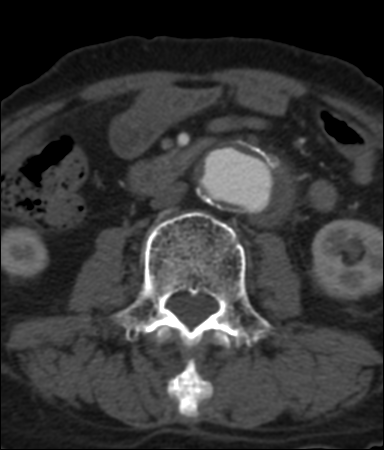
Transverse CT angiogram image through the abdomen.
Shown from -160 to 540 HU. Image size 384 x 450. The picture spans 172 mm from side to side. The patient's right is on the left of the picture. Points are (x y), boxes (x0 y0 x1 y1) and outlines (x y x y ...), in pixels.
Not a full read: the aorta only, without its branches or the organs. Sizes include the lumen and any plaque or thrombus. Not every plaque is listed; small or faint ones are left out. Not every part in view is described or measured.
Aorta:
Abdominal aorta (192 141 294 225): aneurysmal dilatation, measuring 49 by 32 mm. Contrast-filled lumen: outline (228 147 252 156 267 166 272 183 267 204 260 210 250 211 240 204 211 199 201 182 206 172 206 157 213 150), on the right side. Non-calcified wall material: (198 172), on the right side; (243 149), on the anterior side; (281 200), on the left posterior side. Calcified plaque: (208 200), along the right posterior wall.
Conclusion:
Aneurysm of the abdominal aorta. Calcified plaque and non-calcified plaque or thrombus.